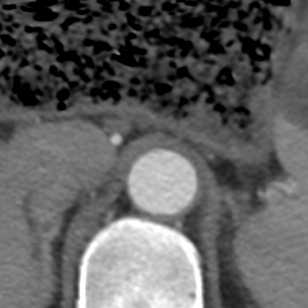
Axial CT angiogram image of the aorta.
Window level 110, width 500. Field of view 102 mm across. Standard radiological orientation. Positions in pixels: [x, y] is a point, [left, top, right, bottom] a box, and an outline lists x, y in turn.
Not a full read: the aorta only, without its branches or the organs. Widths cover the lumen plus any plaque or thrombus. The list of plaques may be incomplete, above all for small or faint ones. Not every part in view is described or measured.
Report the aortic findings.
[{"segment": "aorta", "location": "[129, 150, 197, 214]", "finding": "no aneurysm, dissection or stenosis", "size": "23 x 22 mm", "contrast-filled lumen": "about 240 HU"}]